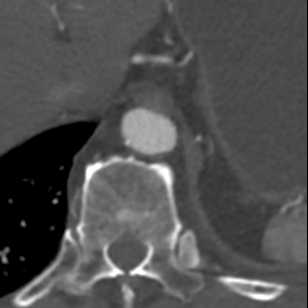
Axial CT angiogram image of the aorta.
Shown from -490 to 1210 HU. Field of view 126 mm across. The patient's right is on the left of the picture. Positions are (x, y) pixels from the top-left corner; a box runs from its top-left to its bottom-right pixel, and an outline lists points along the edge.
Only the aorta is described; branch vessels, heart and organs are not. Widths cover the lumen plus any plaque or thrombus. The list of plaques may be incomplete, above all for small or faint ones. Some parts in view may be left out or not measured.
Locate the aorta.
Outline (132, 110) (148, 110) (166, 118) (174, 126) (174, 145) (169, 150) (156, 153) (144, 153) (128, 145) (122, 133) (122, 120).
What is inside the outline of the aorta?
Patent lumen: near 630 HU.
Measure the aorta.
About 17 mm wide, cut at a slant.
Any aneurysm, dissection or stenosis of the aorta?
Single lumen, without aneurysm or stenosis.